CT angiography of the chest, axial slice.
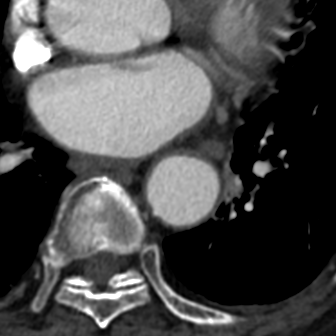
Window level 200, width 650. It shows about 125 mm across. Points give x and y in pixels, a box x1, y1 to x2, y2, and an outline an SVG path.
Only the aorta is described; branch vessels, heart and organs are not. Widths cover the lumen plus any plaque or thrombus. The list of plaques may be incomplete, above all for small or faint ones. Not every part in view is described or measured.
Aorta:
Descending thoracic aorta x1=149 y1=157 x2=216 y2=223: not aneurysmal, dissected or narrowed, about 25 mm across.
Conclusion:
No aneurysm, dissection or stenosis here.